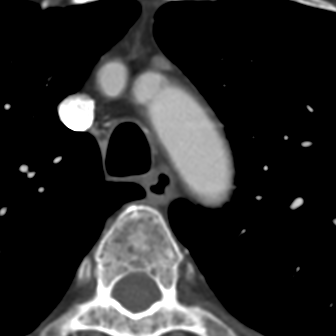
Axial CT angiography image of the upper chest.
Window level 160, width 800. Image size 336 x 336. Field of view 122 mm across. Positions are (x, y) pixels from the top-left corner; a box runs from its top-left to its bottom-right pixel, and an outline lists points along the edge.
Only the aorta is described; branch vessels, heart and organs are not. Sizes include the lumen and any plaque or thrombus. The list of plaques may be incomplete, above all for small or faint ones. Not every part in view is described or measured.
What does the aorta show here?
Aortic arch outline (166, 86) (188, 94) (205, 113) (221, 140) (227, 157) (229, 182) (217, 198) (206, 198) (189, 186) (152, 124) (147, 96) (151, 92) (160, 92): single lumen, without aneurysm or stenosis, cut lengthwise, about 18 mm wide. Contrast-filled lumen: about 330 HU.